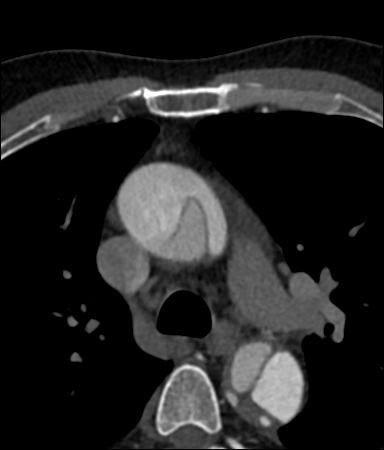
Axial CT angiography image of the chest.
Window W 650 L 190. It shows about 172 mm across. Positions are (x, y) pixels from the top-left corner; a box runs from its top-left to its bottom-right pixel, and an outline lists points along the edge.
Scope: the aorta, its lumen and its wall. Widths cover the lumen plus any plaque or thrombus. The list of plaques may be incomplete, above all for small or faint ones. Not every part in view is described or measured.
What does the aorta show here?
Ascending aorta (120, 165)-(225, 258): dissection, with two lumens, about 39 mm wide, cut at a slant. True lumen: outline (191, 201) (195, 202) (201, 214) (203, 251) (191, 258) (165, 257) (153, 252) (154, 248) (163, 244) (159, 221) (164, 211) (173, 204) (181, 203) (182, 217), on the left posterior side, near 210 HU. False lumen: (148, 195), on the right anterior side, about 270 HU.
Descending aorta (222, 344)-(302, 426): dissection, 39 x 35 mm. True lumen: outline (250, 344) (269, 345) (270, 352) (258, 368) (257, 375) (251, 377) (253, 383) (245, 390) (239, 391) (233, 386) (231, 369) (239, 349), on the right anterior side, about 230 HU. False lumen: (265, 421), on the posterior side; outline (278, 351) (287, 351) (302, 375) (299, 407) (287, 422) (274, 417) (252, 399) (252, 390) (258, 384) (260, 374) (264, 372) (265, 365) (271, 364) (270, 357), along the left wall. Non-calcified plaque or thrombus: outline (230, 357) (233, 357) (230, 369) (231, 385) (240, 393) (251, 388) (251, 399) (269, 416) (277, 419) (278, 423) (270, 425) (269, 417) (262, 415) (258, 418) (260, 425) (254, 425) (237, 413) (222, 383) (224, 367), along the right posterior wall, near 50 HU.
Stanford type A dissection, since it involves the ascending aorta.